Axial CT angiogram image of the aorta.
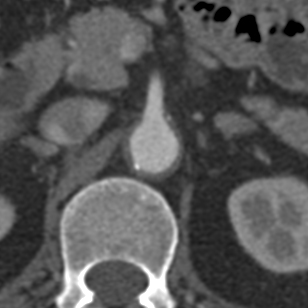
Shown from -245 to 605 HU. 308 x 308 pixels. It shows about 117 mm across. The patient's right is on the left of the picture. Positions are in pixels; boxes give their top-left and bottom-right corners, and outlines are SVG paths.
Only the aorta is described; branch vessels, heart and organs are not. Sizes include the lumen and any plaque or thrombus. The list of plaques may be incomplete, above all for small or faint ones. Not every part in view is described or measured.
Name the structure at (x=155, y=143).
Lumen of the aorta.
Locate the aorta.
x1=125 y1=116 x2=183 y2=177.
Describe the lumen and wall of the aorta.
Lumen: outline M145 116L163 118L177 141V154L161 171L144 170L140 163L143 159L132 158L131 137Z, about 310 HU.
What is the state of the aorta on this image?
Not aneurysmal, dissected or narrowed.
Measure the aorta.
About 23 mm across.